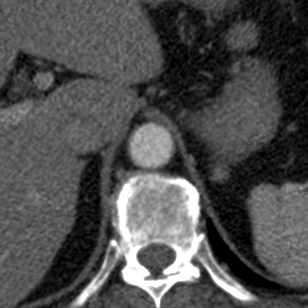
Axial CT angiogram image of the aorta.
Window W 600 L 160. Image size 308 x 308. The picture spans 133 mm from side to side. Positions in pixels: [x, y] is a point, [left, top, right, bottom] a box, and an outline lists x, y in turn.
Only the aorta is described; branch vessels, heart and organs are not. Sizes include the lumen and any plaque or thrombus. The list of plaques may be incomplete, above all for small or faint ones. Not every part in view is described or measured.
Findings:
Aorta [130, 124, 171, 167]: not aneurysmal, dissected or narrowed, diameter about 19 mm. Lumen: about 240 HU.
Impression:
No aneurysm, dissection or stenosis here.